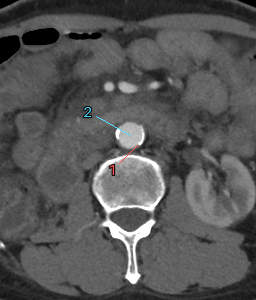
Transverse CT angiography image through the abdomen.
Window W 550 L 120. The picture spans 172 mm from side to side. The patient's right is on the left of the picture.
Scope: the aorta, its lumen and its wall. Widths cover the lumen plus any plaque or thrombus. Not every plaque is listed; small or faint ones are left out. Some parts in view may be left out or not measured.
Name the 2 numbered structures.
1. Calcified plaque in the abdominal aorta.
2. Patent lumen of the abdominal aorta.
No aneurysm, dissection or stenosis here. Atherosclerosis, with calcified plaque.